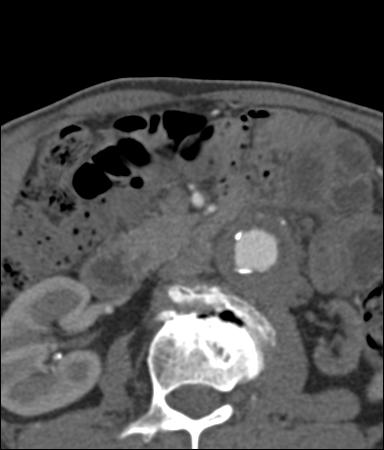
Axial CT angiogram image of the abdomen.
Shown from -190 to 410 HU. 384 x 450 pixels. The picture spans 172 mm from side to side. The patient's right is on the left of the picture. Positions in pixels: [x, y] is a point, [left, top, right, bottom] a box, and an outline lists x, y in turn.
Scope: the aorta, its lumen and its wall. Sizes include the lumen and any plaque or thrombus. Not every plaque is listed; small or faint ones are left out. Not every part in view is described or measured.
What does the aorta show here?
Abdominal aorta [219, 213, 296, 288]: aneurysmal dilatation, measuring 34 by 34 mm. Contrast-filled lumen: [256, 248]. Non-calcified wall material: [284, 258], nearly circumferential. Calcified plaque: [238, 236], on the right anterior side; [242, 271], along the right posterior wall.